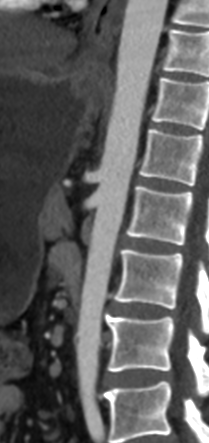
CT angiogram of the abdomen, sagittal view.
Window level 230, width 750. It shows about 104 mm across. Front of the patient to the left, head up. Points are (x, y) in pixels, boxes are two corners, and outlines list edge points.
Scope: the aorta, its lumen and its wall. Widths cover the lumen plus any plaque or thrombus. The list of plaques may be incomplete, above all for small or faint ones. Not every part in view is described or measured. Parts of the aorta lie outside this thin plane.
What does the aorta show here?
Aorta from the descending thoracic part to the abdominal part outline (129, 0) (167, 1) (148, 77) (135, 159) (101, 309) (94, 382) (94, 403) (99, 413) (85, 414) (77, 359) (77, 331) (97, 211) (89, 205) (88, 198) (100, 184) (90, 177) (100, 168) (105, 150) (116, 92) (122, 27): normal, up to about 19 mm wide on this picture.